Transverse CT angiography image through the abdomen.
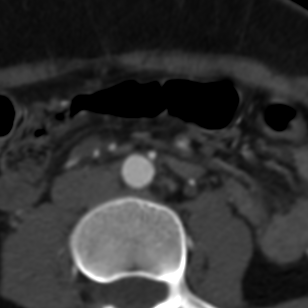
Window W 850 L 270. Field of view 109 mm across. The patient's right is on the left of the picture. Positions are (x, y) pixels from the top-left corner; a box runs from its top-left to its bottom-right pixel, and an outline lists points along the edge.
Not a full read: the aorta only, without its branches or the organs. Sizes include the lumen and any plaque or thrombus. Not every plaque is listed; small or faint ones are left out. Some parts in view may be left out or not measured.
Aorta:
Abdominal aorta (123, 156)-(152, 185): normal, measuring 11 by 11 mm.
Conclusion:
Normal aorta here.